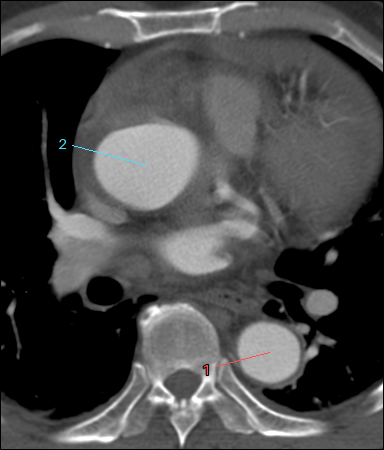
Axial CT angiogram image of the chest.
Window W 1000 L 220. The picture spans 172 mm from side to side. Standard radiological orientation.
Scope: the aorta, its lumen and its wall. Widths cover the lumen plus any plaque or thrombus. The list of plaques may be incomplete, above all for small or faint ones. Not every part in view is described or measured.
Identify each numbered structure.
1. Patent lumen of the descending aorta.
2. Patent lumen of the ascending aorta.
Borderline calibre of the ascending aorta.